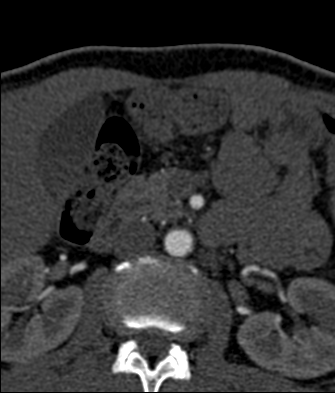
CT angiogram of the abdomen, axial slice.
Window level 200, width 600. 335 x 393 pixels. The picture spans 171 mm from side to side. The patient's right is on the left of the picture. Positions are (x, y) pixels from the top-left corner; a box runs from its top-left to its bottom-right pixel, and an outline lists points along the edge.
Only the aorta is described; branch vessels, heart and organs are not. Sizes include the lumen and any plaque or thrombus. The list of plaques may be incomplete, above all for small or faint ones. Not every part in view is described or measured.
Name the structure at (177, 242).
Contrast-filled lumen of the abdominal aorta.
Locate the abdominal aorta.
Outline (175, 229) (185, 229) (192, 238) (192, 249) (183, 256) (171, 254) (165, 248) (166, 235).
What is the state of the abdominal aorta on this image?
Not aneurysmal, dissected or narrowed.
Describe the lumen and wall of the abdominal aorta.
Contrast-filled lumen: about 300 HU.
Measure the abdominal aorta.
Measuring 15 by 14 mm.